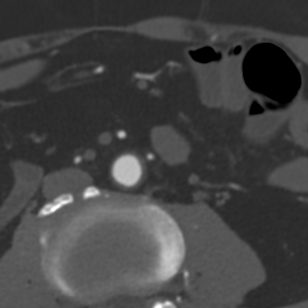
Transverse CT angiogram image through the abdomen.
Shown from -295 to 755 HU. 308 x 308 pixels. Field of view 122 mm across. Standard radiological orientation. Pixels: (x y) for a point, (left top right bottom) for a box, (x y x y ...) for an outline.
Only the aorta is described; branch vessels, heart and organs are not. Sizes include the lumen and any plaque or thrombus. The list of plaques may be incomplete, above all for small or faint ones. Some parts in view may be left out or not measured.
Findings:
Abdominal aorta (114 156 145 184): no aneurysm, dissection or stenosis, about 12 mm across.
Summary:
No aneurysm, dissection or stenosis here.